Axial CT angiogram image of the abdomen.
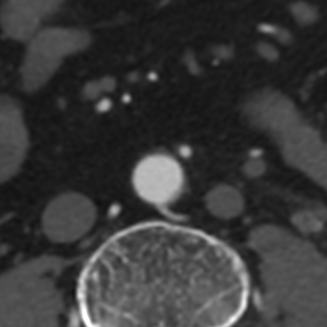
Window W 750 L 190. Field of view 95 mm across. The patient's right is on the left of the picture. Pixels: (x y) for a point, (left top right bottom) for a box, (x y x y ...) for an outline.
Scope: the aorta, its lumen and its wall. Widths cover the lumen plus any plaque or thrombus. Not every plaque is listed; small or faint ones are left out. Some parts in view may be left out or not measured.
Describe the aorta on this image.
Abdominal aorta: (135 155 180 202)
- finding: not aneurysmal, dissected or narrowed
- size: measuring 14 by 13 mm